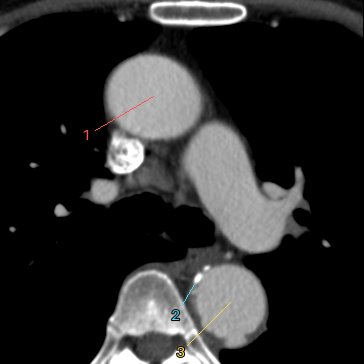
Transverse CT angiogram image through the chest.
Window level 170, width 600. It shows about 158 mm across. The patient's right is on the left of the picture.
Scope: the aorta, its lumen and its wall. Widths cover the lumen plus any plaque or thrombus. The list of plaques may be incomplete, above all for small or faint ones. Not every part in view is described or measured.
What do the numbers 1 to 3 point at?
1. Lumen of the ascending aorta.
2. Wall calcification in the descending thoracic aorta.
3. Lumen of the descending thoracic aorta.
Borderline calibre of the ascending aorta. Mild dilatation of the descending thoracic aorta. Aortic wall calcification.